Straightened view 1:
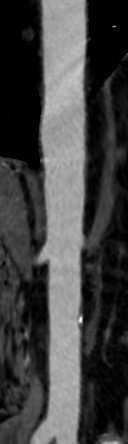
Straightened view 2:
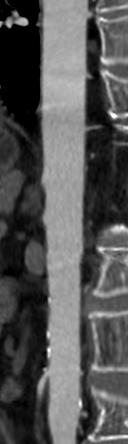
CT angiography: the aorta straightened along its center line, two perpendicular views.
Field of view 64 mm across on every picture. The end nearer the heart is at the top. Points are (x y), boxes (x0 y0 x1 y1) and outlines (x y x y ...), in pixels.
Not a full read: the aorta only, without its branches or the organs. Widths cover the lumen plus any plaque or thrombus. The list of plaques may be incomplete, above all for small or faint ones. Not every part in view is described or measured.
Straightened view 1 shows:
Aorta from the descending thoracic part to the abdominal part (38 0 85 443): single lumen, without aneurysm or stenosis, greatest width here about 20 mm. Calcified plaque: (80 319).
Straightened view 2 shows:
Aorta from the descending thoracic part to the abdominal part (41 0 87 443): no aneurysm, dissection or stenosis, up to about 21 mm wide on this picture. Calcified plaque: (48 334); (49 350); (80 403).
Conclusion:
No aneurysm, dissection or stenosis here. Atherosclerosis, with calcified plaque.